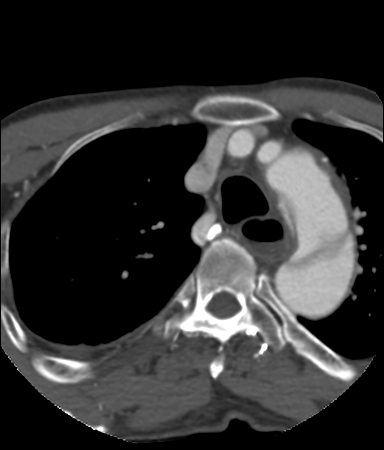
Transverse CT angiogram image through the upper chest.
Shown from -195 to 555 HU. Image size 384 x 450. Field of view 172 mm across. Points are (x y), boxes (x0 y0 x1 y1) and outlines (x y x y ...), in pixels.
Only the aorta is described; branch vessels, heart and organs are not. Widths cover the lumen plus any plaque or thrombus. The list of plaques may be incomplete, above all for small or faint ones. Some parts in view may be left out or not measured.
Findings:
Aortic arch (266 147 353 315): dissection, with two lumens, cut lengthwise, about 30 mm wide. True lumen: outline (296 153 308 153 314 164 327 175 330 186 344 210 347 228 344 233 302 260 290 261 299 247 296 218 290 203 270 183), near 350 HU. False lumen: outline (348 234 351 235 353 269 347 288 338 303 322 315 304 315 288 309 276 288 276 275 279 269 283 265 299 267 326 252 333 252 339 248), near 350 HU. Non-calcified plaque or thrombus: (340 190).
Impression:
Dissection of the aortic arch.